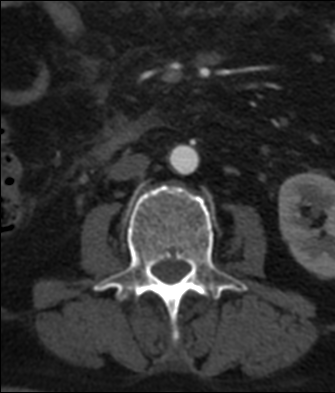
Axial CT angiography image of the abdomen.
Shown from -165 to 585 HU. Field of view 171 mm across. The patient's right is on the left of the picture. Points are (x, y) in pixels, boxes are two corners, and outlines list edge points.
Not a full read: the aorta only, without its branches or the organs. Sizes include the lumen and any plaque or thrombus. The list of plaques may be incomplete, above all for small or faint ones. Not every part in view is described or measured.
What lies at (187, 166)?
Contrast-filled lumen of the abdominal aorta.
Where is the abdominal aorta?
(170, 145)-(197, 173).
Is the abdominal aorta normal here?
Not aneurysmal, dissected or narrowed.
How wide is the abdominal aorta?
15 x 13 mm.
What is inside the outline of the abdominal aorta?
Contrast-filled lumen: about 340 HU.